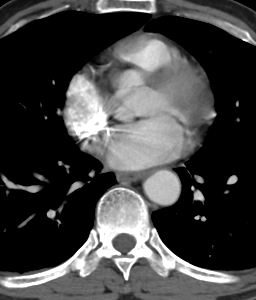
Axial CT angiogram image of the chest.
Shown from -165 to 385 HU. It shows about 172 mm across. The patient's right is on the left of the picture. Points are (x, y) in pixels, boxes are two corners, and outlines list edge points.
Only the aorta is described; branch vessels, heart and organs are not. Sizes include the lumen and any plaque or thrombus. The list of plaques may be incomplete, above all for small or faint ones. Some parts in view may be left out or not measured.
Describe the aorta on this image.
Descending aorta: outline (158, 170) (168, 170) (178, 178) (179, 192) (177, 198) (170, 204) (160, 204) (151, 200) (144, 190) (144, 182)
- finding: no aneurysm, dissection or stenosis
- size: about 24 mm across